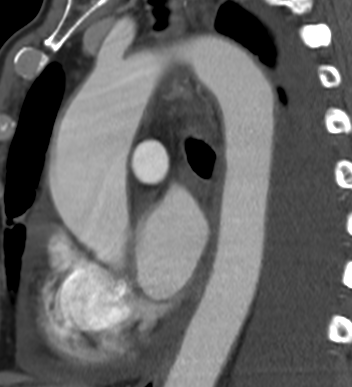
Oblique sagittal (candy-cane) CT angiography reformat of the thoracic aorta.
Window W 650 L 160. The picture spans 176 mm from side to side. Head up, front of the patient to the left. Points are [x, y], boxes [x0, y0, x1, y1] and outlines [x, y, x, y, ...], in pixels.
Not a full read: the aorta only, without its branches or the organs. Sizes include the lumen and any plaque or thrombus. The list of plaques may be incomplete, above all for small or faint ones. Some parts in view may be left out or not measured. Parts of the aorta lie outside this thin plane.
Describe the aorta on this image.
Ascending aorta [50, 52, 165, 219]: slightly wide (borderline), with no dissection or stenosis, up to about 37 mm wide on this picture.
Aorta from the arch to the diaphragm outline [207, 37, 227, 42, 243, 52, 269, 85, 272, 96, 258, 275, 212, 386, 165, 386, 214, 272, 221, 235, 228, 171, 224, 112, 213, 90, 200, 79, 193, 63, 175, 58, 175, 48, 179, 45]: no aneurysm, dissection or stenosis, greatest width here about 26 mm.